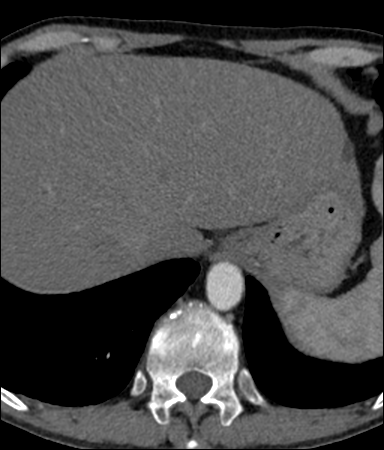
Axial CT angiography image of the aorta.
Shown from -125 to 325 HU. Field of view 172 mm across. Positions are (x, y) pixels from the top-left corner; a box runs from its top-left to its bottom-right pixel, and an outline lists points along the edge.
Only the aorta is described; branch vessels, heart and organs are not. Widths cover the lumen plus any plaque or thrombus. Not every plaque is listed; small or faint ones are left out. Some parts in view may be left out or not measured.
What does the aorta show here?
Aorta outline (219, 263) (235, 266) (242, 278) (239, 299) (227, 309) (216, 308) (207, 294) (207, 276): single lumen, without aneurysm or stenosis, short axis about 16 mm (oblique cut).